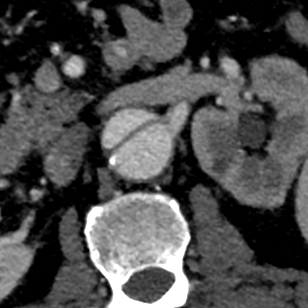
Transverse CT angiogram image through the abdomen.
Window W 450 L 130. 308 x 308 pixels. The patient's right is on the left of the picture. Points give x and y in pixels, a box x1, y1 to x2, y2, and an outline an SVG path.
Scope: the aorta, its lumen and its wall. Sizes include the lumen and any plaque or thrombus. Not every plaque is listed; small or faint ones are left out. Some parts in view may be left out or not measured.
Aorta:
Abdominal aorta x1=101 y1=107 x2=184 y2=178: dissection, with two lumens. True lumen: (x=122, y=124), along the right anterior wall. False lumen: (x=146, y=154), along the left posterior wall, about 210 HU. Wall calcification: (x=112, y=161), on the right posterior side.
IMPRESSION
Dissection of the abdominal aorta. Aortic wall calcification.